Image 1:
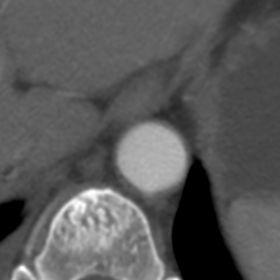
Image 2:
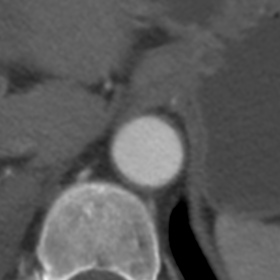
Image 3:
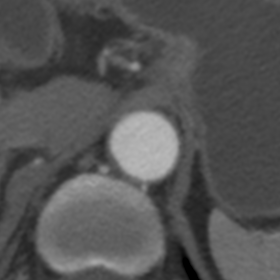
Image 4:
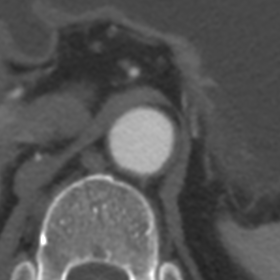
Consecutive axial CT angiogram images running from head to feet.
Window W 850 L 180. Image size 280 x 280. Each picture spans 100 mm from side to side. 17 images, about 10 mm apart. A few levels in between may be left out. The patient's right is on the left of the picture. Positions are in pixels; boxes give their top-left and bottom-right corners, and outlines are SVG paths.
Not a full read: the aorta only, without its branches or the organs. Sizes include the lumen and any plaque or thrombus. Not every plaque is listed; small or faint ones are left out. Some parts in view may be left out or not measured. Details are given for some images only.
Image 2. Aorta x1=114 y1=118 x2=180 y2=183: single lumen, without aneurysm or stenosis, diameter about 23 mm.
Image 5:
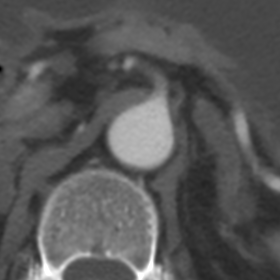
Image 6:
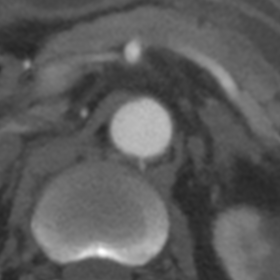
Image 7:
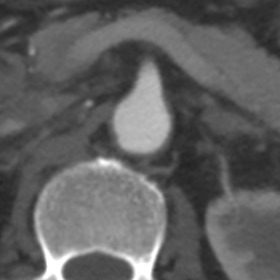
Image 6. Abdominal aorta x1=112 y1=100 x2=169 y2=155: no aneurysm, dissection or stenosis, 21 x 20 mm.
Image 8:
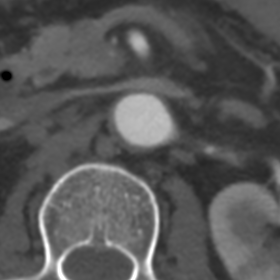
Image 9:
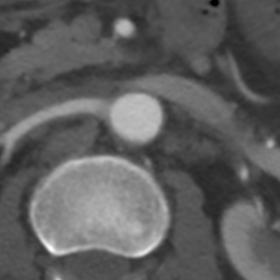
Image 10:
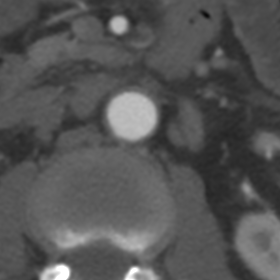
Image 10. Abdominal aorta x1=108 y1=92 x2=156 y2=138: not aneurysmal, dissected or narrowed, measuring 17 by 16 mm.
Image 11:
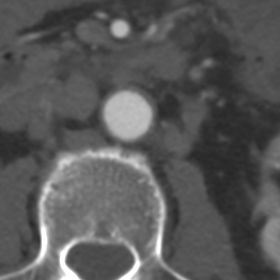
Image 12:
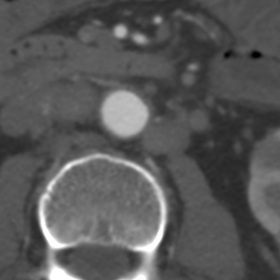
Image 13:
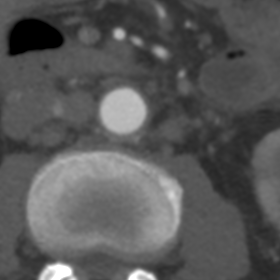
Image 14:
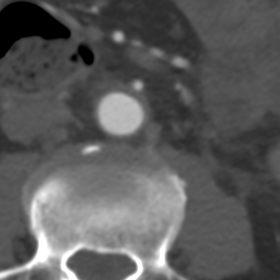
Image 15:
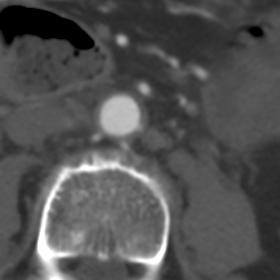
Image 14. Abdominal aorta x1=99 y1=94 x2=141 y2=132: not aneurysmal, dissected or narrowed, diameter about 15 mm.
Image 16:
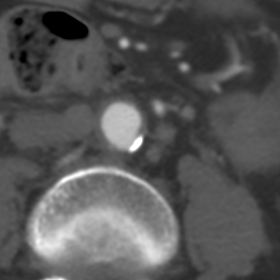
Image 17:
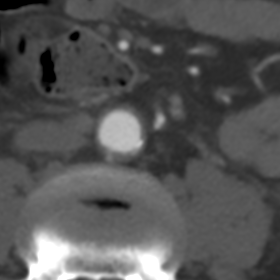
Image 17. Abdominal aorta x1=97 y1=105 x2=147 y2=159: not aneurysmal, dissected or narrowed, diameter about 18 mm. Contrast-filled lumen: (x=116, y=124). Non-calcified plaque or thrombus: (x=120, y=155), on the posterior side; (x=143, y=135), on the left side.
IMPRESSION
No aneurysm, dissection or stenosis on these images. Atherosclerosis, with calcified and non-calcified wall material.